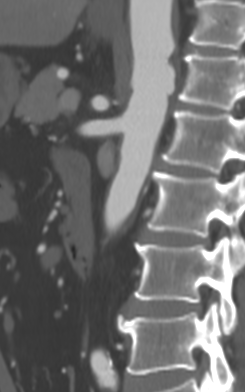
Sagittal CT angiogram reformat of the abdominal aorta.
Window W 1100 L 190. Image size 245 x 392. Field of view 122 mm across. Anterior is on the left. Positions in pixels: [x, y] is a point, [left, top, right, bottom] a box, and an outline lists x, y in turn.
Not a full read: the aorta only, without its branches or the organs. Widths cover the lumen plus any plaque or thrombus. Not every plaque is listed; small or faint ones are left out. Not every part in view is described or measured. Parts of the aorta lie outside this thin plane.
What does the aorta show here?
Aorta from the descending thoracic part to the abdominal part outline [130, 0, 172, 0, 171, 31, 173, 51, 180, 62, 179, 78, 174, 93, 167, 97, 134, 218, 109, 230, 102, 210, 118, 171, 123, 138, 120, 122, 133, 91]: single lumen, without aneurysm or stenosis, greatest width here about 22 mm. Non-calcified wall material: [131, 217]; outline [172, 52, 178, 54, 180, 62, 178, 73, 168, 61].